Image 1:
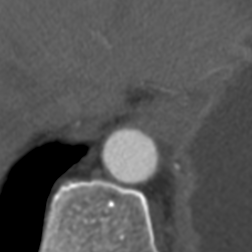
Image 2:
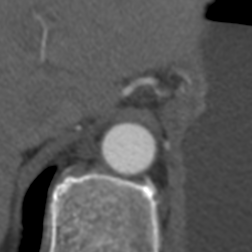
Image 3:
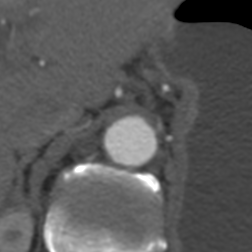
Axial CT angiography series of the aorta from top to bottom.
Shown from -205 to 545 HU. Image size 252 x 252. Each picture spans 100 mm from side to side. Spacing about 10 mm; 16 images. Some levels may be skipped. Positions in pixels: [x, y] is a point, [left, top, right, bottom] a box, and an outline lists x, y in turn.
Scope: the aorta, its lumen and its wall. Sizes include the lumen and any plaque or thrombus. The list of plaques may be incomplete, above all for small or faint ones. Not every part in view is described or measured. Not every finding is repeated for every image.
Image 2. Aorta [103, 125, 153, 171]: not aneurysmal, dissected or narrowed, measuring 20 by 19 mm.
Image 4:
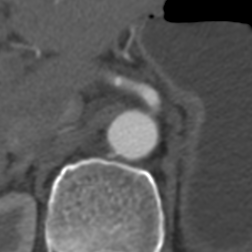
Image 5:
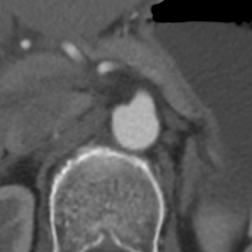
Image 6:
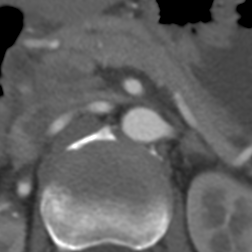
Image 4. Aorta [108, 113, 155, 158]: not aneurysmal, dissected or narrowed, about 18 mm across.
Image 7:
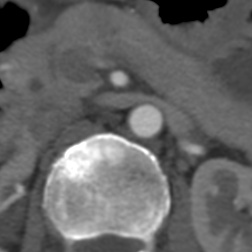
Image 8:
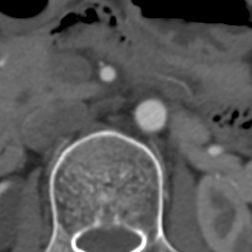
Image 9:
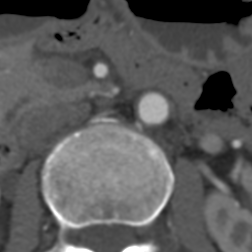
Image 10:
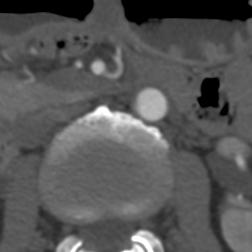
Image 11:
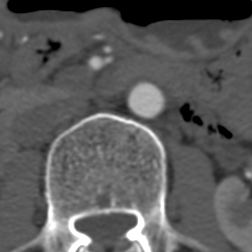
Image 8. Abdominal aorta [137, 102, 165, 129]: single lumen, without aneurysm or stenosis, 12 x 11 mm.
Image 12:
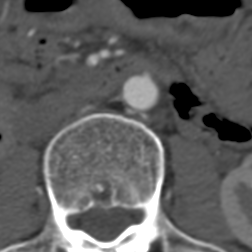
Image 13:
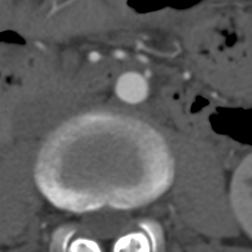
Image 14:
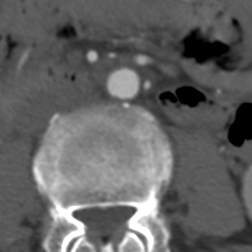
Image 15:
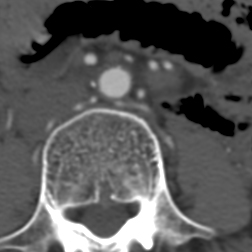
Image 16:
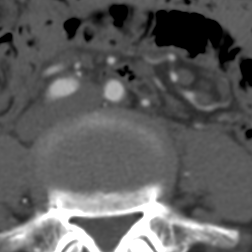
Image 13. Abdominal aorta [117, 73, 146, 102]: not aneurysmal, dissected or narrowed, 12 x 12 mm.
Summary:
No aneurysm, dissection or stenosis on these images.